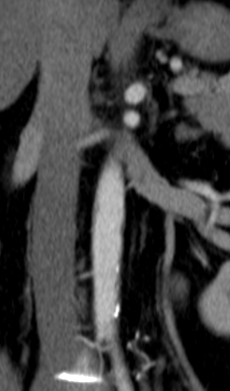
Coronal CT angiography reformat of the abdominal aorta.
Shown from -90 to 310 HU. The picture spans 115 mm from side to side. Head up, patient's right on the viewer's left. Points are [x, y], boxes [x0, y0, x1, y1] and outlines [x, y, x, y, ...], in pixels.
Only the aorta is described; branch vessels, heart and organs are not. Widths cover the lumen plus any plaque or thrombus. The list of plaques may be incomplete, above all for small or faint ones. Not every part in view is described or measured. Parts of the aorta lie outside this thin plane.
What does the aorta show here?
Abdominal aorta [90, 163, 125, 338]: not aneurysmal, dissected or narrowed, up to about 16 mm wide on this picture. Wall calcification: [115, 314].